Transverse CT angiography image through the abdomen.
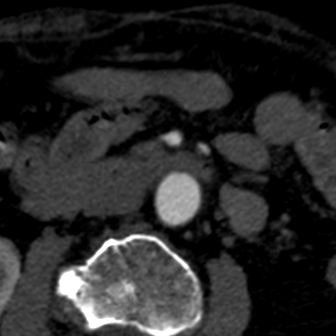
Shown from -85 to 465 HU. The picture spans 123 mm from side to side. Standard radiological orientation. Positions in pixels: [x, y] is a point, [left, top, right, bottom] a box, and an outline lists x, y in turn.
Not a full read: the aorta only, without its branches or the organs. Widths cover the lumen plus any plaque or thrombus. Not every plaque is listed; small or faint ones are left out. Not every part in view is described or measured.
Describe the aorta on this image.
Abdominal aorta: outline [172, 174, 189, 176, 198, 189, 195, 211, 180, 222, 165, 221, 157, 205, 159, 187]
- finding: not aneurysmal, dissected or narrowed
- size: 19 x 15 mm
- contrast-filled lumen: about 280 HU